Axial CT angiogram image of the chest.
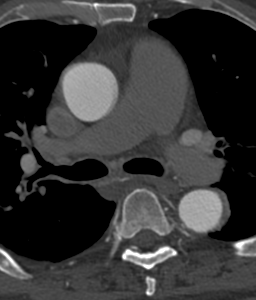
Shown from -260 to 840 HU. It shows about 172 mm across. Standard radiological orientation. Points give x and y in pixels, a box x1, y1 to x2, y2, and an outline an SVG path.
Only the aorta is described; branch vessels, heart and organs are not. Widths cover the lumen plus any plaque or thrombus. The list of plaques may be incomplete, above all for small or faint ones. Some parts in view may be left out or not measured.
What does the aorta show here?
[{"segment": "ascending aorta", "location": "outline M80 64L100 65L107 69L115 80L116 91L111 103L106 111L96 119L86 120L78 117L71 110L65 98L63 89L64 77L70 69Z", "finding": "slightly wide (borderline), with no dissection or stenosis", "size": "measuring 38 by 36 mm"},
{"segment": "descending thoracic aorta", "location": "outline M202 188L215 189L224 197L227 205V215L225 220L218 227L199 231L189 227L185 223L180 216L179 206L186 195Z", "finding": "mildly dilated", "size": "about 31 mm across", "non-calcified plaque or thrombus": "outline M207 188L217 190L224 197L227 205L226 218L216 228L213 227L218 222L221 215L222 205L217 194L207 190Z, on the left side"}]